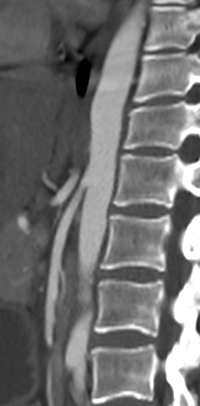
Sagittal CT angiography reformat of the abdominal aorta.
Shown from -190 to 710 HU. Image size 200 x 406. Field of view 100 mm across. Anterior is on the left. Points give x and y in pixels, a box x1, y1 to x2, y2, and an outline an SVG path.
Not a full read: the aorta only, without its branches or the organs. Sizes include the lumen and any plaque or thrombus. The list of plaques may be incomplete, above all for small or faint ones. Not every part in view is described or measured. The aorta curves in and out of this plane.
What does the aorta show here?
Aorta from the descending thoracic part to the abdominal part outline M128 14H139L143 28L136 40L130 87L119 114L104 230L92 268L89 273H84L80 234L89 189L82 180L89 170L92 155L93 102L105 73L108 46L115 42L117 34L128 23Z: normal, cut off-center by this plane.
Abdominal aorta outline M81 319H88L83 362L81 365H68L66 362L68 346Z: unremarkable, greatest width here about 8 mm.